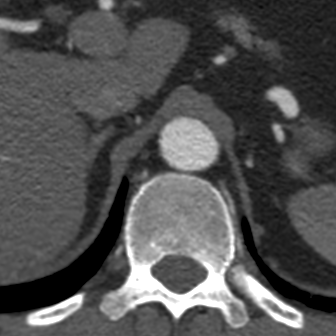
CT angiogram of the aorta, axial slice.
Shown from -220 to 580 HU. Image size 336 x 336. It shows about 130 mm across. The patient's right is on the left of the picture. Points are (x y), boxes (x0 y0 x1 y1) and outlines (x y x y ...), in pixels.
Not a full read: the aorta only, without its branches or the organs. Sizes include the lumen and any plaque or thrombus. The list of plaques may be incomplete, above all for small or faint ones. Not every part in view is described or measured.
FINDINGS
Aorta outline (175 118 198 120 212 133 217 143 217 153 208 166 180 169 162 155 161 132): no aneurysm, dissection or stenosis, 23 x 20 mm.
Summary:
No aneurysm, dissection or stenosis here.